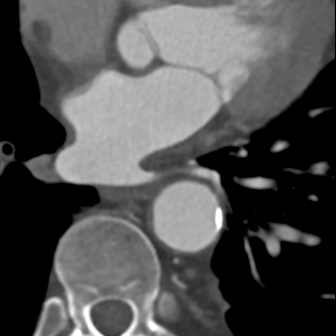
Axial CT angiography image of the chest.
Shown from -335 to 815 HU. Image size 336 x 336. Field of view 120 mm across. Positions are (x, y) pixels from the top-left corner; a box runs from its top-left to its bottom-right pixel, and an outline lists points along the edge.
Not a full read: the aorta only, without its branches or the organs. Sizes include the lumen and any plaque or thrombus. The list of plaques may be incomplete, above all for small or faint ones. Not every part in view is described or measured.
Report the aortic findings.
Descending aorta (155, 183)-(224, 249): no aneurysm, dissection or stenosis, about 24 mm across. Wall calcification: (218, 219), along the left wall.